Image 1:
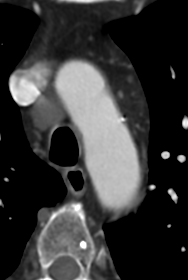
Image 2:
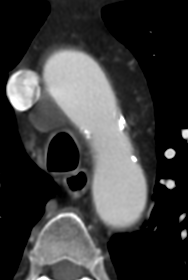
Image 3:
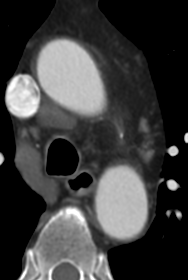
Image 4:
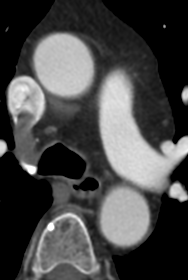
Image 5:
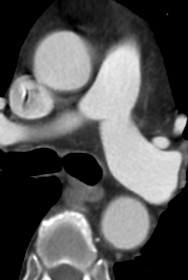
Consecutive axial CT angiography images running from head to feet.
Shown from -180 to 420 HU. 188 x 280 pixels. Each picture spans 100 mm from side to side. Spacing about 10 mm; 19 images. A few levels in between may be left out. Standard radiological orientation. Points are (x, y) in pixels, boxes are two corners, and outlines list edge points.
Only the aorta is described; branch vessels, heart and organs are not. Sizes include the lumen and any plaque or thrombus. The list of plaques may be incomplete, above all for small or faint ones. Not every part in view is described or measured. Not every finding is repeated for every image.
Image 1. Aortic arch outline (70, 61) (80, 61) (90, 65) (103, 79) (104, 89) (112, 99) (114, 106) (125, 116) (123, 124) (136, 151) (138, 183) (132, 199) (119, 208) (105, 205) (99, 197) (85, 162) (83, 135) (55, 87) (59, 70): not aneurysmal, dissected or narrowed, seen along its length, about 27 mm in width.
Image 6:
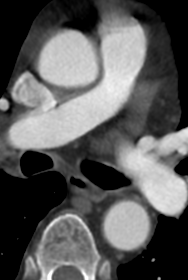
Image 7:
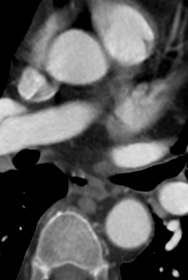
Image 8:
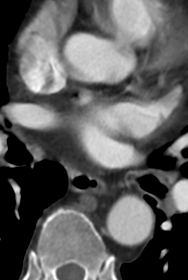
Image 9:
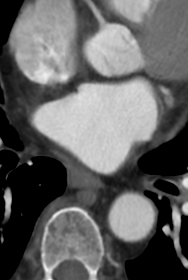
Image 6. Ascending aorta outline (64, 31) (79, 32) (96, 50) (98, 74) (83, 87) (65, 87) (50, 83) (39, 72) (42, 49) (53, 37): not aneurysmal, dissected or narrowed, 32 x 30 mm. Descending thoracic aorta outline (122, 201) (132, 201) (139, 204) (149, 221) (149, 231) (145, 239) (131, 249) (116, 247) (109, 242) (104, 231) (104, 220) (109, 210): no aneurysm, dissection or stenosis, about 25 mm across.
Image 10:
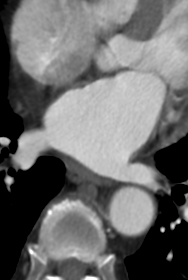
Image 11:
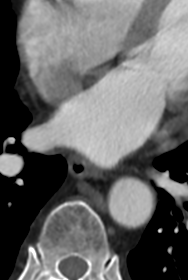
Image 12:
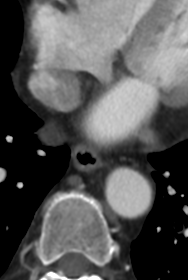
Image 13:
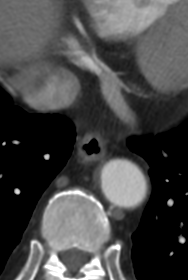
Image 13. Descending thoracic aorta outline (114, 160) (132, 163) (141, 172) (145, 181) (145, 194) (135, 205) (114, 205) (105, 196) (102, 189) (102, 169) (108, 162): single lumen, without aneurysm or stenosis, 27 x 23 mm.
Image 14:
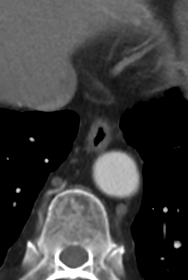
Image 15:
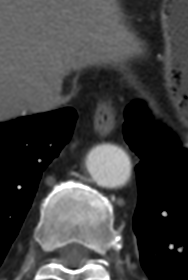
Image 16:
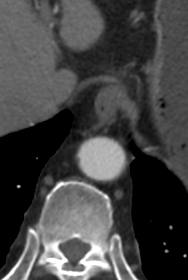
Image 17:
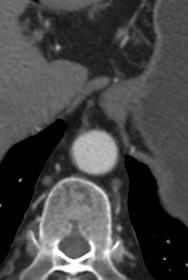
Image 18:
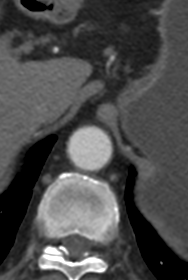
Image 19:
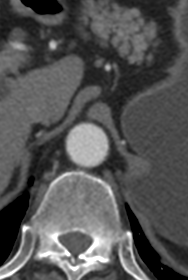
Image 19. Aorta outline (79, 124) (93, 124) (106, 136) (107, 150) (98, 164) (78, 164) (71, 158) (66, 148) (69, 133): no aneurysm, dissection or stenosis, measuring 23 by 22 mm.
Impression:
No aneurysm, dissection or stenosis on these images. Atherosclerosis, with calcified and non-calcified wall material.